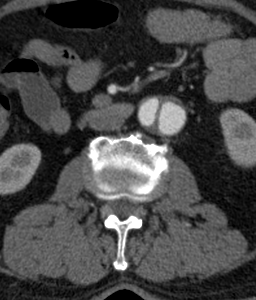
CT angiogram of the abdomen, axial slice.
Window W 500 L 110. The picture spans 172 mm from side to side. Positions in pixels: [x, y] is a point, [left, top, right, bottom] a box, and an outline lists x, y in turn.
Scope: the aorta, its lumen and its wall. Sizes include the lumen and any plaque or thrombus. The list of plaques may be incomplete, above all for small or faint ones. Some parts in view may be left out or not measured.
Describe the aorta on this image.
Abdominal aorta [139, 95, 184, 134]: dissected, with a true and a false lumen, measuring 30 by 27 mm. True lumen: outline [153, 98, 157, 100, 157, 108, 152, 123, 146, 125, 140, 120, 140, 107], on the right side. False lumen: outline [168, 102, 180, 107, 184, 111, 184, 119, 183, 123, 175, 132, 163, 133, 159, 128, 159, 117, 162, 105], along the left wall, about 230 HU. Non-calcified plaque or thrombus: outline [157, 95, 167, 95, 178, 103, 175, 104, 168, 101, 161, 105, 158, 117, 158, 128, 161, 134, 153, 133, 146, 127, 153, 123, 158, 103, 162, 101, 155, 97].